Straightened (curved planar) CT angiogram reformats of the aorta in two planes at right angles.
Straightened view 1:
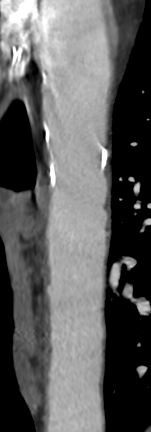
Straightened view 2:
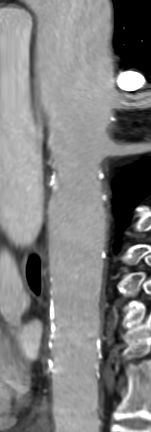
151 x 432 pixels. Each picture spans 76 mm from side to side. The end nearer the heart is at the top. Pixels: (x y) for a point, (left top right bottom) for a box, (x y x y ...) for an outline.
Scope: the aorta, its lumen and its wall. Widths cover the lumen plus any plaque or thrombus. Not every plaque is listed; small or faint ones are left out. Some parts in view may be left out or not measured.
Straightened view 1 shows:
Aorta from the ascending part to the descending thoracic part (39 0 110 431): no aneurysm, dissection or stenosis, up to about 33 mm wide on this picture. Wall calcification: (44 77); (52 172); (104 156).
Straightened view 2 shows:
Aorta from the ascending part to the descending thoracic part outline (22 0 109 5 113 87 124 103 111 108 105 133 115 152 100 160 105 171 97 177 109 193 101 204 106 259 98 292 98 431 55 431 47 352 50 128 36 70 38 16): slightly wide in the ascending part (borderline), with no dissection or stenosis, up to about 37 mm wide on this picture. Wall calcification: (50 365); (52 313); (53 181).
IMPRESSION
Borderline calibre of the ascending aorta. Atherosclerosis, with calcified plaque.